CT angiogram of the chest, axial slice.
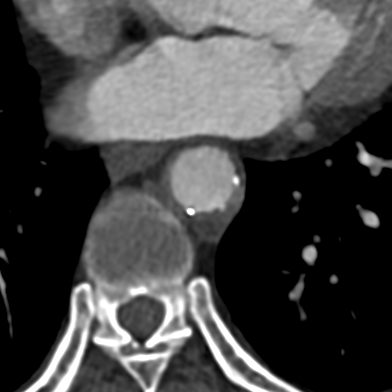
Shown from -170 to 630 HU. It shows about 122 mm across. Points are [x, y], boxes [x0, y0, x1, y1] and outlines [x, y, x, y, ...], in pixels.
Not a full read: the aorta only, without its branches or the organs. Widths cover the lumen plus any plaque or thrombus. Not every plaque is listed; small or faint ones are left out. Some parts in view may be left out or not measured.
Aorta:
Descending aorta [164, 149, 245, 240]: no aneurysm, dissection or stenosis, about 26 mm across. Contrast-filled lumen: [203, 179], on the anterior side, near 320 HU. Non-calcified plaque or thrombus: outline [240, 168, 245, 173, 243, 199, 234, 218, 215, 240, 201, 238, 166, 201, 167, 186, 172, 188, 186, 213, 223, 211, 233, 188, 239, 184, 235, 173], on the posterior side.
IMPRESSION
No aneurysm, dissection or stenosis here. Atherosclerosis, with non-calcified plaque or thrombus.